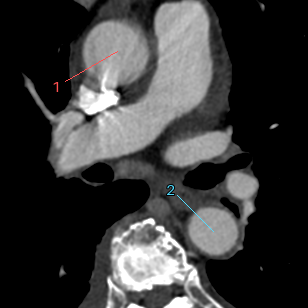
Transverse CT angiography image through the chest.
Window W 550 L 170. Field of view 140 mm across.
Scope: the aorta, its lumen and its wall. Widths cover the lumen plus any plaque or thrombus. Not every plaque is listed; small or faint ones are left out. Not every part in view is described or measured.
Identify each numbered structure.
1. Patent lumen of the ascending aorta.
2. Patent lumen of the descending thoracic aorta.
No aneurysm, dissection or stenosis here. Atherosclerosis, with non-calcified plaque or thrombus.